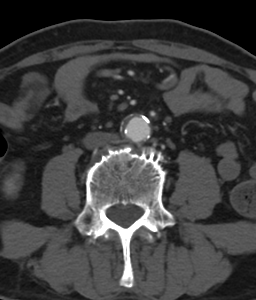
Transverse CT angiogram image through the abdomen.
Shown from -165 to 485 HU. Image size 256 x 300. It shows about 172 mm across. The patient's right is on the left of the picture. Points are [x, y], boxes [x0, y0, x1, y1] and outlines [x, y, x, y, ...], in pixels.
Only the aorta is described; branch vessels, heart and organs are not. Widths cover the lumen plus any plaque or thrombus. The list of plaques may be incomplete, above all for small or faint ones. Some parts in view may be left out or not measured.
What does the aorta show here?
Abdominal aorta: outline [139, 115, 145, 115, 148, 118, 149, 136, 140, 140, 133, 140, 125, 133, 125, 128, 134, 117]
- finding: no aneurysm, dissection or stenosis
- size: about 17 mm across
- calcified plaque: [126, 131], on the right side; [146, 119], along the left anterior wall; [148, 136], on the left posterior side